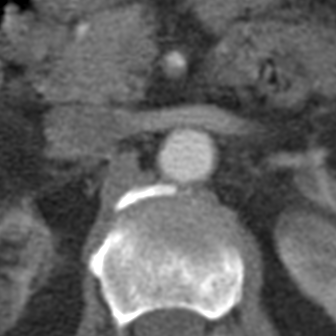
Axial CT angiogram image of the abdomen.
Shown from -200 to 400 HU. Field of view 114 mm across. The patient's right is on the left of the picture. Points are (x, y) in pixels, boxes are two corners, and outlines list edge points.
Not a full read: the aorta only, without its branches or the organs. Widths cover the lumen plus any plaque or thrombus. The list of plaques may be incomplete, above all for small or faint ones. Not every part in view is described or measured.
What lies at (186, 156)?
Lumen of the abdominal aorta.
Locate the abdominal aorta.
(161, 130)-(211, 182).
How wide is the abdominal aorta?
Diameter about 18 mm.
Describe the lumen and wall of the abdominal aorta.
Lumen: near 230 HU.
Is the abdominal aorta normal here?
Not aneurysmal, dissected or narrowed.